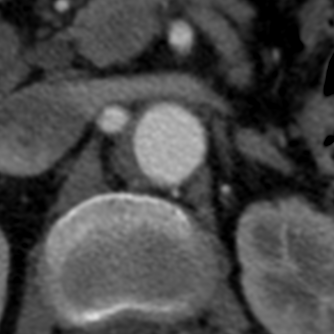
Axial CT angiogram image of the abdomen.
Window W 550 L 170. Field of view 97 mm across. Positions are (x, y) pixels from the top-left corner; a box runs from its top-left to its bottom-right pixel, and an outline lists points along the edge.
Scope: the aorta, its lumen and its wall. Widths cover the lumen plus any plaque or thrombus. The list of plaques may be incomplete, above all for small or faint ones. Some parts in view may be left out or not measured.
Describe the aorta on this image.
Abdominal aorta outline (154, 106) (183, 108) (201, 127) (201, 160) (178, 183) (141, 185) (132, 181) (115, 159) (117, 132) (132, 115): dissected segment, measuring 27 by 23 mm. True lumen: outline (154, 106) (183, 108) (201, 127) (201, 160) (178, 183) (155, 181) (143, 171) (133, 150) (138, 122), near 260 HU. Non-calcified plaque or thrombus: outline (135, 114) (140, 117) (132, 150) (142, 171) (153, 177) (153, 185) (132, 181) (115, 159) (115, 136), along the right wall, near 60 HU.